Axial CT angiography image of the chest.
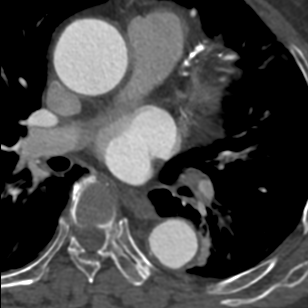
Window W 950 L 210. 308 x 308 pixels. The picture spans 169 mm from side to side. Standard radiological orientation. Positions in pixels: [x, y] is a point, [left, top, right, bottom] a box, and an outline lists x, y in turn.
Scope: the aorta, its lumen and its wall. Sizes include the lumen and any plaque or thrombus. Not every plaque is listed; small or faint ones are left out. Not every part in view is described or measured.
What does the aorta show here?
Proximal ascending aorta outline [84, 19, 94, 19, 113, 27, 120, 35, 125, 46, 126, 64, 124, 72, 118, 82, 104, 92, 77, 92, 69, 87, 56, 71, 55, 51, 62, 34, 72, 23]: wider than usual, measuring 41 by 39 mm.
Descending aorta outline [166, 220, 182, 220, 191, 227, 196, 237, 194, 255, 178, 268, 166, 266, 150, 250, 150, 234]: single lumen, without aneurysm or stenosis, diameter about 26 mm.